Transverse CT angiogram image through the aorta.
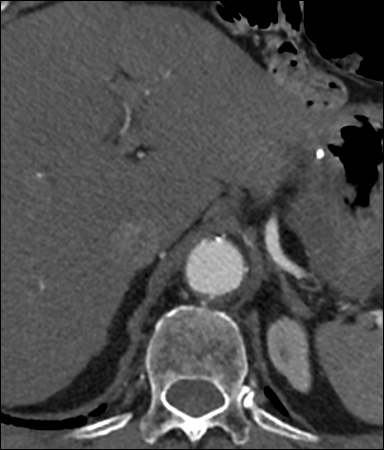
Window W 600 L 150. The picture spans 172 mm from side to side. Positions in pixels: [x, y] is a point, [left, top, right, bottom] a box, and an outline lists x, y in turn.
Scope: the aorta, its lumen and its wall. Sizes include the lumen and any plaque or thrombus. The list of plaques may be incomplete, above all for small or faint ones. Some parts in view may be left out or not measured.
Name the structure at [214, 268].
Lumen of the aorta.
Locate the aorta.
[186, 237, 245, 296].
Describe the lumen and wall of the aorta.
Lumen: near 270 HU.
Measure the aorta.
27 x 26 mm.
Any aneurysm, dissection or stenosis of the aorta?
Single lumen, without aneurysm or stenosis.